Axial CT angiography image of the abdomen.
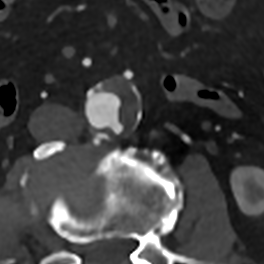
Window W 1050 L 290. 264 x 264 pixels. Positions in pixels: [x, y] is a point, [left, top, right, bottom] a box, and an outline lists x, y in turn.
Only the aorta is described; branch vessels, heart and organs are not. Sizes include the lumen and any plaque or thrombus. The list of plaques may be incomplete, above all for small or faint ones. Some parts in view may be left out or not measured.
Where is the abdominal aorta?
Outline [106, 79, 118, 79, 134, 91, 139, 100, 139, 119, 126, 136, 106, 133, 97, 138, 89, 130, 87, 98].
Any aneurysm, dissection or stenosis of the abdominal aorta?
Luminal narrowing.
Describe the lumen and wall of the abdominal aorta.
Contrast-filled lumen: outline [100, 92, 109, 93, 118, 100, 116, 121, 120, 125, 119, 132, 111, 124, 96, 126, 89, 121, 87, 100, 92, 100], along the right wall, 40% of the cross-section, about 480 HU. Non-calcified wall material: outline [110, 79, 118, 79, 127, 86, 136, 107, 132, 119, 133, 129, 127, 135, 123, 133, 124, 124, 119, 119, 121, 95, 105, 91], along the left anterior wall.